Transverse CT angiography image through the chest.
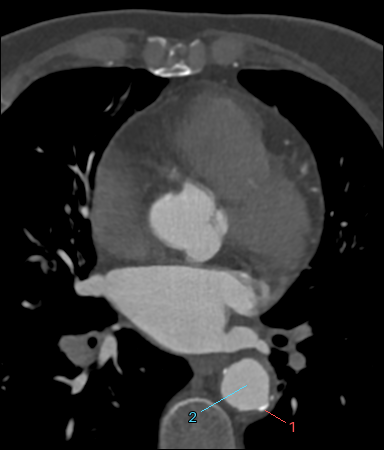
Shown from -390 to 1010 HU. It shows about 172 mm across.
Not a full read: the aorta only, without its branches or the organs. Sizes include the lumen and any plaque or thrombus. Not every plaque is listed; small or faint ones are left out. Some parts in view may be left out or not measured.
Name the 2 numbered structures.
1. Calcified plaque in the descending aorta.
2. Contrast-filled lumen of the descending aorta.
No aneurysm, dissection or stenosis here. Atherosclerosis, with aortic wall calcification.